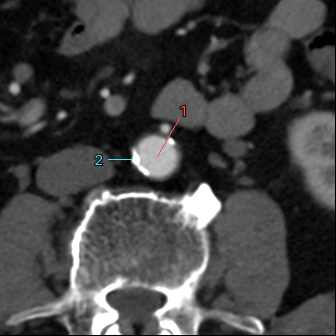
Axial CT angiogram image of the abdomen.
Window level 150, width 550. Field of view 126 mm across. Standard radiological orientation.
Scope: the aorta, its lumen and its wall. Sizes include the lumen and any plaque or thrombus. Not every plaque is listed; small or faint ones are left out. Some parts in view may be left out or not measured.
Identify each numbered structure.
1. Patent lumen of the abdominal aorta.
2. Wall calcification in the abdominal aorta.
No aneurysm, dissection or stenosis here. Atherosclerosis, with calcified plaque.